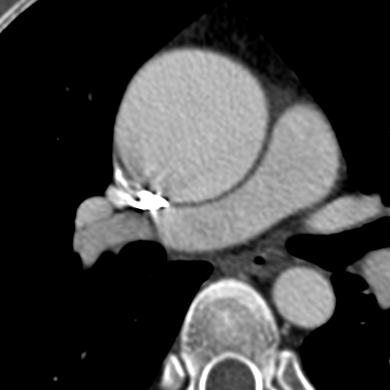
CT angiography of the chest, axial slice.
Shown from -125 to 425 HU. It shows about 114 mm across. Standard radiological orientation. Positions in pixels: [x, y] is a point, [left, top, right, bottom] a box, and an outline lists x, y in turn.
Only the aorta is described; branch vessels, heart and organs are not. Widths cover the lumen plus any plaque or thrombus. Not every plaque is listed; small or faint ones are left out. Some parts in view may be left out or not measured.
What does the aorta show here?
Proximal ascending aorta [115, 48, 268, 205]: aneurysm, 48 x 43 mm. Contrast-filled lumen: near 260 HU.
Descending aorta [274, 266, 333, 327]: not aneurysmal, dissected or narrowed, diameter about 18 mm. Contrast-filled lumen: near 260 HU.